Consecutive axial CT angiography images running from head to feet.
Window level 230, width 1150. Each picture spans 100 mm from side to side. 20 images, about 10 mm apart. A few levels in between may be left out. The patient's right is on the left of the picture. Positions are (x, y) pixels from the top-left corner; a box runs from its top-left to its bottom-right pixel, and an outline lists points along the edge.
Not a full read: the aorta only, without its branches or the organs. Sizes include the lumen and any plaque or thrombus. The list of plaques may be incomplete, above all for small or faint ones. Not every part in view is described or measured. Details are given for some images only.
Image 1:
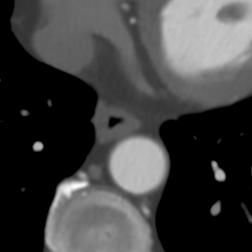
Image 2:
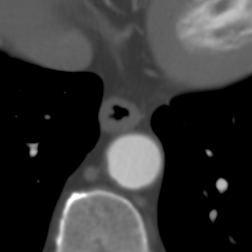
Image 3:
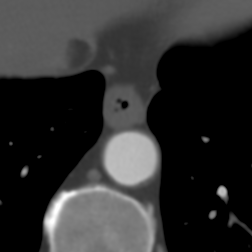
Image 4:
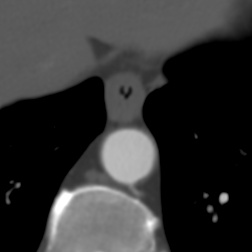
Image 2. Aorta outline (128, 133) (145, 134) (160, 151) (159, 174) (150, 184) (138, 189) (120, 186) (107, 172) (106, 151) (109, 145) (118, 136): no aneurysm, dissection or stenosis, diameter about 22 mm.
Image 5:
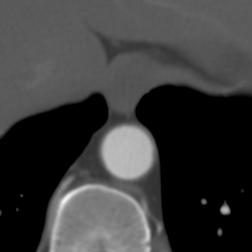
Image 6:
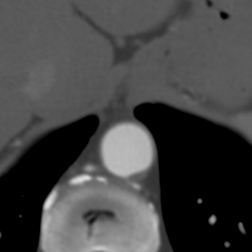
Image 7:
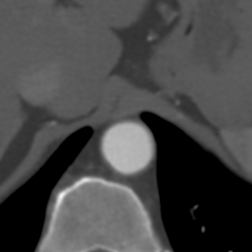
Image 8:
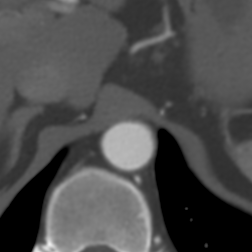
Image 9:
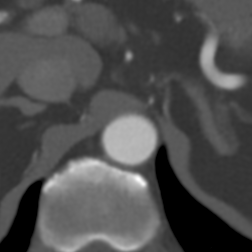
Image 9. Aorta outline (129, 112) (148, 119) (157, 133) (154, 150) (147, 159) (134, 166) (110, 159) (102, 145) (104, 128) (120, 114): no aneurysm, dissection or stenosis, diameter about 22 mm.
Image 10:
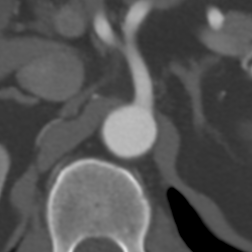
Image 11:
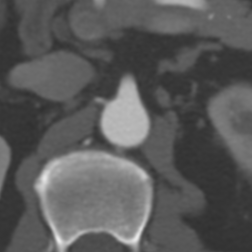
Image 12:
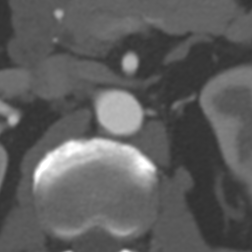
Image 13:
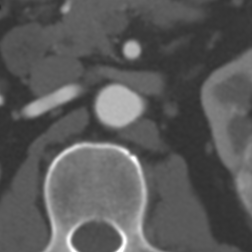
Image 13. Abdominal aorta outline (109, 84) (126, 85) (139, 95) (135, 118) (124, 127) (106, 125) (97, 116) (97, 94): no aneurysm, dissection or stenosis, diameter about 18 mm.
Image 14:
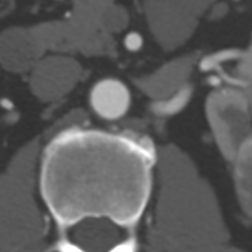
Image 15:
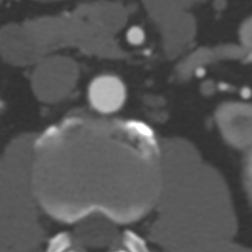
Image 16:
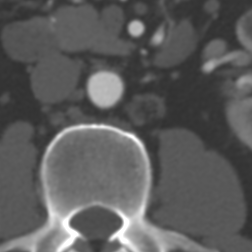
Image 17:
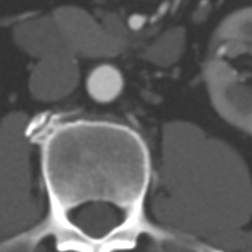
Image 15. Abdominal aorta outline (100, 75) (114, 75) (125, 87) (123, 103) (115, 111) (101, 113) (89, 101) (89, 84): not aneurysmal, dissected or narrowed, diameter about 15 mm.
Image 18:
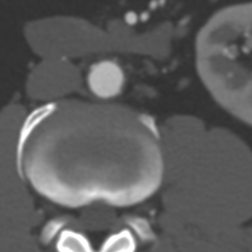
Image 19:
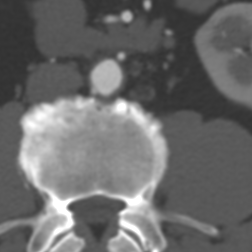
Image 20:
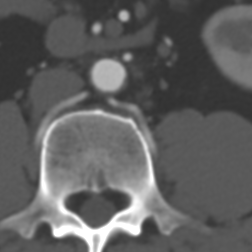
Image 18. Abdominal aorta outline (101, 58) (115, 60) (125, 72) (122, 89) (108, 98) (97, 96) (87, 82) (87, 72) (91, 65): not aneurysmal, dissected or narrowed, about 16 mm across.
Conclusion:
No aneurysm, dissection or stenosis on these images.